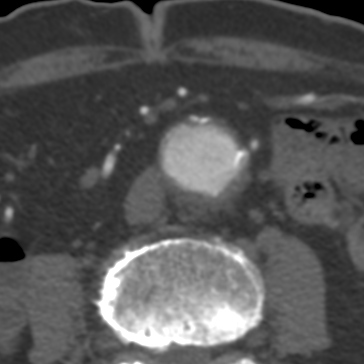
CT angiogram of the abdomen, axial slice.
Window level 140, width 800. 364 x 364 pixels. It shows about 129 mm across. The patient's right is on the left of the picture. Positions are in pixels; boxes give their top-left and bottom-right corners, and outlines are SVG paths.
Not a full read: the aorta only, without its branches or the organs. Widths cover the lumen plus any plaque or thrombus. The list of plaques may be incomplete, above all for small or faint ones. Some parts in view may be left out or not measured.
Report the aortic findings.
Abdominal aorta x1=162 y1=118 x2=254 y2=206: aneurysmal, 31 x 30 mm. Contrast-filled lumen: outline M202 126L216 128L237 145L235 160L241 167L216 192L187 189L164 168V150L168 143L187 128Z, about 280 HU. Non-calcified wall material: outline M240 170L244 171V176L237 191L225 201L208 206L184 201L166 182L169 176L187 190L216 194Z, along the posterior wall.